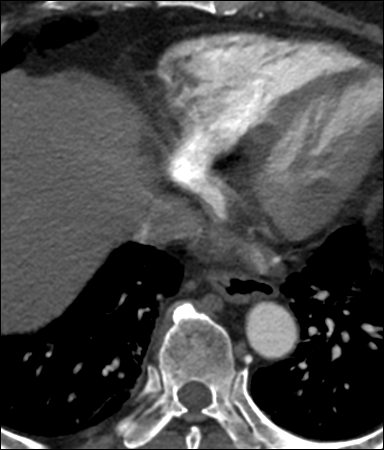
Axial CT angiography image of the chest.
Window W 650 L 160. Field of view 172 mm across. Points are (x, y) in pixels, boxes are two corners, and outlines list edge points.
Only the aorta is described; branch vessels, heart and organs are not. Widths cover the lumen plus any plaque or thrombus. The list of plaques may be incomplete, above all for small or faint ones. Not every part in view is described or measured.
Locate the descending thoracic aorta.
(248, 305)-(294, 356).
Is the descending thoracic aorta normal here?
Single lumen, without aneurysm or stenosis.
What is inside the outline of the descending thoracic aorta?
Lumen: near 280 HU.
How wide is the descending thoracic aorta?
Short axis about 21 mm (oblique cut).